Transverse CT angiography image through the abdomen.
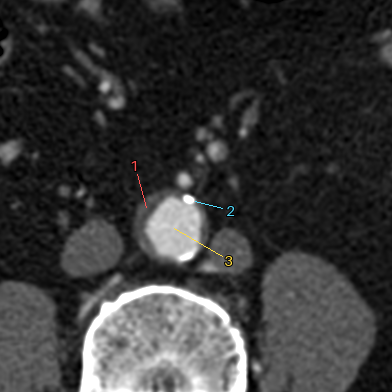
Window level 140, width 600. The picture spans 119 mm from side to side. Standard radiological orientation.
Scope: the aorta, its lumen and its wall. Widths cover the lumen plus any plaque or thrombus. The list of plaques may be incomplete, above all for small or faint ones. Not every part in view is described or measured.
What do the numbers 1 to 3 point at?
1. Non-calcified plaque or thrombus in the abdominal aorta.
2. Wall calcification in the abdominal aorta.
3. Contrast-filled lumen of the abdominal aorta.
No aneurysm, dissection or stenosis here. Atherosclerosis, with calcified and non-calcified wall material.